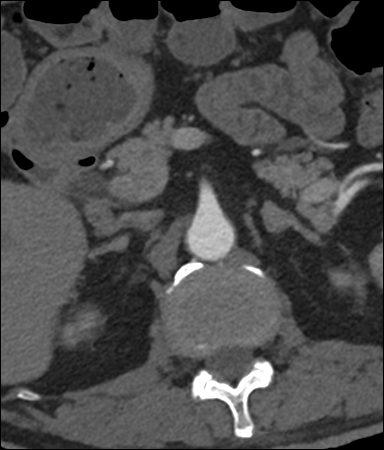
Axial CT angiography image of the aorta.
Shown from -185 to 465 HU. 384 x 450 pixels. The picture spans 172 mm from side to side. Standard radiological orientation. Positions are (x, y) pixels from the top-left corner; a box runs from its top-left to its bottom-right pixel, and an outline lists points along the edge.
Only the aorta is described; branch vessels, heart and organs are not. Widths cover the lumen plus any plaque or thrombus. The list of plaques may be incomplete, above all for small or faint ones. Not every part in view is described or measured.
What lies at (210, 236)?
Lumen of the aorta.
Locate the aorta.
Outline (200, 210) (219, 213) (233, 230) (233, 243) (230, 249) (216, 260) (201, 258) (189, 248) (188, 231).
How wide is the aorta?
23 x 20 mm.
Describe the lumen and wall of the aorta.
Lumen: about 290 HU.
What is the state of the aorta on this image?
No aneurysm, dissection or stenosis.